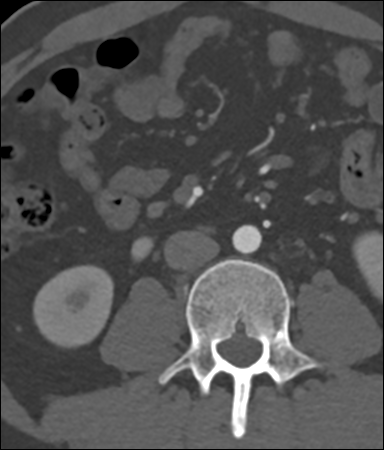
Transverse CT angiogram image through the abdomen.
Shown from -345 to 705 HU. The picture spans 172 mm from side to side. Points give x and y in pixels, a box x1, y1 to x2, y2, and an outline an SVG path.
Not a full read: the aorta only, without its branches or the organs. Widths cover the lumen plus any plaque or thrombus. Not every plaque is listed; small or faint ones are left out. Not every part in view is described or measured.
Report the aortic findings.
Abdominal aorta x1=234 y1=227 x2=260 y2=251: unremarkable, 12 x 11 mm.